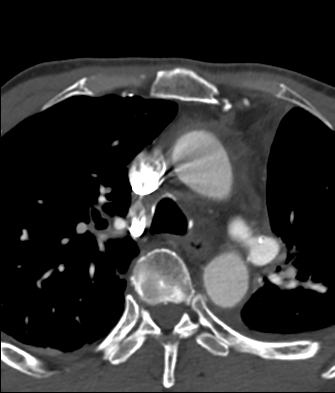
CT angiogram of the chest, axial slice.
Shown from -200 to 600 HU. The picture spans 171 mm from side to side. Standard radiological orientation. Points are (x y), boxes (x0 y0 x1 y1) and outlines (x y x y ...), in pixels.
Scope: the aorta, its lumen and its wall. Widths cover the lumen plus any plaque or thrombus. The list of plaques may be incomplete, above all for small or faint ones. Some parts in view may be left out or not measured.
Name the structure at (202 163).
Lumen of the ascending aorta.
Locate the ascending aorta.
(173 132 230 195).
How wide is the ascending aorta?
About 26 mm wide, cut at a slant.
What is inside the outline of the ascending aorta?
Lumen: about 300 HU.
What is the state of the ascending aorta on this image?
Normal.
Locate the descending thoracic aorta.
(204 255 247 306).
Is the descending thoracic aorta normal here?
Unremarkable.
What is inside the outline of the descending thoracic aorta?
Lumen: about 310 HU.
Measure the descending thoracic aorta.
About 22 mm wide, cut at a slant.